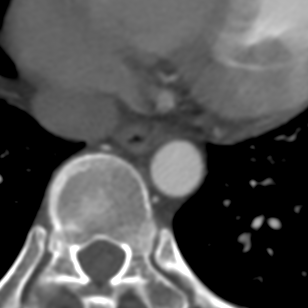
Axial CT angiography image of the chest.
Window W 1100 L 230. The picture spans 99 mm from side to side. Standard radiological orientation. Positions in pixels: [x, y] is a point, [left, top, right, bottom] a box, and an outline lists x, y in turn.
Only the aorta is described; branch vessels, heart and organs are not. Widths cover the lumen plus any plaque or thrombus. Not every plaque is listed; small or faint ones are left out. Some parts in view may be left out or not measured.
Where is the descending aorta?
[152, 141, 201, 196].
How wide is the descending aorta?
18 x 16 mm.
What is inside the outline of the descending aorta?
Contrast-filled lumen: about 420 HU.
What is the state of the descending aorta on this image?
Normal.